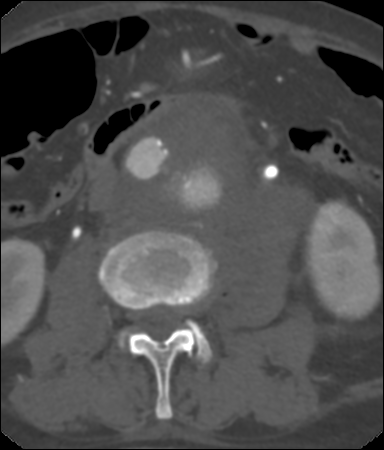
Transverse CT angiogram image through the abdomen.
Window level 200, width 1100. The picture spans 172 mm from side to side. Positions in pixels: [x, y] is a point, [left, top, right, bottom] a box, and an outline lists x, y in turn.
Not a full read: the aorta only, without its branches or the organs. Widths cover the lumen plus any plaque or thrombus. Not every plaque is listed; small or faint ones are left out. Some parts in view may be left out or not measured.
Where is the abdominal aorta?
[116, 99, 245, 222].
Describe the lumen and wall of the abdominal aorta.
Lumen: [144, 160], on the right side; [201, 190], on the left posterior side. Non-calcified wall material: [203, 136], nearly circumferential, about 50 HU. Calcified plaque: [159, 143], along the right anterior wall.
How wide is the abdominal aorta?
Measuring 64 by 47 mm.
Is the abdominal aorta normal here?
Aneurysmal.